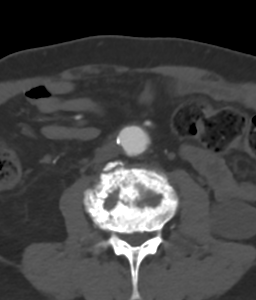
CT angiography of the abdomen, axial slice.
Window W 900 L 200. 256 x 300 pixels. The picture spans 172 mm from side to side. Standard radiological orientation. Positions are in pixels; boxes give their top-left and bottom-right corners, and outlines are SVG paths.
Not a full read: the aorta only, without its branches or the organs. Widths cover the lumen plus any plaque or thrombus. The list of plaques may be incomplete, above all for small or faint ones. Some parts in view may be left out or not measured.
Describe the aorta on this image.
Abdominal aorta outline M131 126L140 128L147 137L145 148L136 156H132L121 145L116 143V136L124 128Z: not aneurysmal, dissected or narrowed, 21 x 19 mm. Contrast-filled lumen: near 370 HU. Calcified plaque: (x=118, y=141), on the right side.